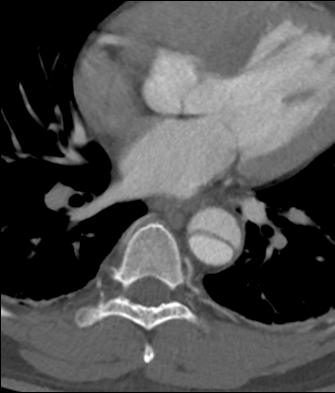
CT angiogram of the chest, axial slice.
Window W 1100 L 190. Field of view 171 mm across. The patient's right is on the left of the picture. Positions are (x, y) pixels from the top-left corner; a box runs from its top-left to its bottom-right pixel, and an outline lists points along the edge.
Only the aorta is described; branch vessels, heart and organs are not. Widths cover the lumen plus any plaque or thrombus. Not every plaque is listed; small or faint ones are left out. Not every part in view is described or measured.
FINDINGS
Descending thoracic aorta (189, 207)-(240, 264): dissection, 30 x 27 mm. True lumen: outline (195, 233) (211, 234) (218, 240) (223, 240) (232, 249) (232, 256) (227, 261) (217, 264) (207, 264) (202, 261) (190, 248) (189, 238), on the posterior side, about 420 HU. False lumen: outline (208, 207) (220, 208) (235, 219) (235, 224) (240, 232) (240, 243) (236, 248) (227, 239) (217, 236) (214, 232) (203, 233) (189, 226) (193, 217) (200, 210) (203, 211), along the anterior wall, about 350 HU.
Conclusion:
Dissection of the descending thoracic aorta.